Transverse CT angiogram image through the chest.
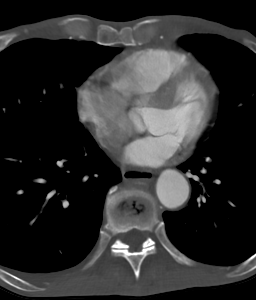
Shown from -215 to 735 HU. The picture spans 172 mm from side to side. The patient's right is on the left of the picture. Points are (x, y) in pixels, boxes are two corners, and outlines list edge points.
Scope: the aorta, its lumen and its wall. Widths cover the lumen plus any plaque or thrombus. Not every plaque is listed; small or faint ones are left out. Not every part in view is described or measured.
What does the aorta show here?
Descending aorta: (157, 170)-(188, 207)
- finding: not aneurysmal, dissected or narrowed
- size: 26 x 21 mm